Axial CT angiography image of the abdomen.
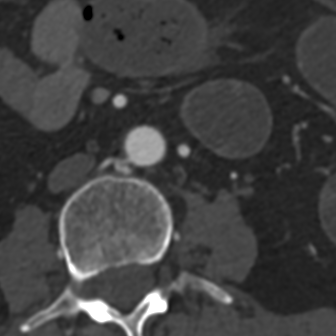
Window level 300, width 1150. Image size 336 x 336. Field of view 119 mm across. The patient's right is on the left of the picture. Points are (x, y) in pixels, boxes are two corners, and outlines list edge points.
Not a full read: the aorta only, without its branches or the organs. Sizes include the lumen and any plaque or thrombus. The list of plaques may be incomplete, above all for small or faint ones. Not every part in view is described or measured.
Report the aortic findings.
Abdominal aorta (125, 128)-(164, 164): unremarkable, 14 x 13 mm. Lumen: near 470 HU.